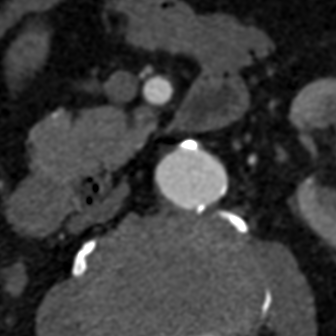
Axial CT angiogram image of the abdomen.
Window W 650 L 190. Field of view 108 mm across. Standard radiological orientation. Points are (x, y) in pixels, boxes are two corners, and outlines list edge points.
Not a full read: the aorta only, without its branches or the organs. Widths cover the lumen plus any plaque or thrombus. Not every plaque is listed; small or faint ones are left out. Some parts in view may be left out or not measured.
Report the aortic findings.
Abdominal aorta: outline (184, 140) (194, 140) (228, 176) (226, 191) (203, 208) (177, 204) (158, 183) (158, 166)
- finding: single lumen, without aneurysm or stenosis
- size: 23 x 20 mm
- lumen: about 290 HU
- wall calcification: (190, 144), along the anterior wall; (201, 207), along the posterior wall; (223, 189), on the left side